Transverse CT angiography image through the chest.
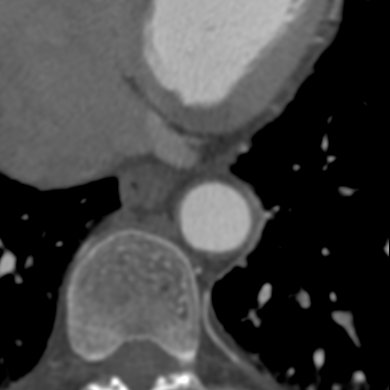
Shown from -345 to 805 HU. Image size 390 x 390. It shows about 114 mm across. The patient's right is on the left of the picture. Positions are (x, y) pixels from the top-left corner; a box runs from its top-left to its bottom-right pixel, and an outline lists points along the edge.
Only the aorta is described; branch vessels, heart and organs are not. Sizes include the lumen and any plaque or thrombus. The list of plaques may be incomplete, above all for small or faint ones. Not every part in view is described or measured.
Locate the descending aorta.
Outline (215, 179) (225, 179) (234, 186) (251, 207) (251, 235) (239, 249) (227, 254) (204, 254) (194, 249) (176, 219) (178, 196) (195, 181).
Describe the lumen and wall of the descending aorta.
Contrast-filled lumen: about 430 HU.
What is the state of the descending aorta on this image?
Not aneurysmal, dissected or narrowed.
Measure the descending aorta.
Measuring 24 by 21 mm.